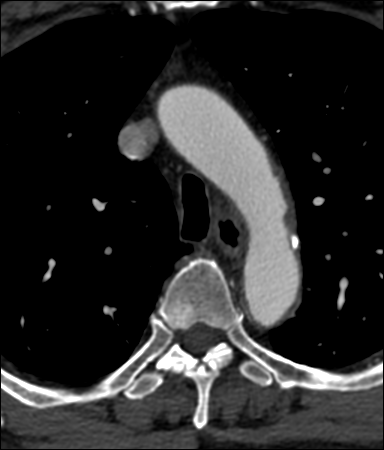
Axial CT angiogram image of the upper chest.
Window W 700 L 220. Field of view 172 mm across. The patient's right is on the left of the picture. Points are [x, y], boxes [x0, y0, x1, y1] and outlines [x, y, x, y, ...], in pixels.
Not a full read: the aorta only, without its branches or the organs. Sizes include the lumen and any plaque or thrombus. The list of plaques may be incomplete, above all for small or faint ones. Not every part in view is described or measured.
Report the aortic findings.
Aortic arch: outline [179, 87, 205, 89, 223, 101, 260, 144, 278, 183, 284, 203, 282, 226, 299, 239, 299, 248, 293, 254, 293, 300, 272, 323, 255, 317, 246, 296, 252, 242, 248, 217, 224, 188, 179, 151, 162, 125, 161, 100]
- finding: no aneurysm, dissection or stenosis
- size: cut lengthwise, about 29 mm wide
- lumen: near 330 HU
- wall calcification: [295, 242]